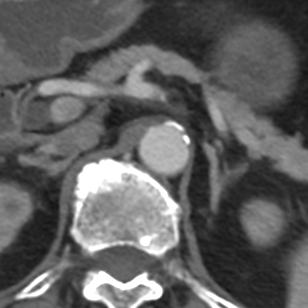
Transverse CT angiography image through the aorta.
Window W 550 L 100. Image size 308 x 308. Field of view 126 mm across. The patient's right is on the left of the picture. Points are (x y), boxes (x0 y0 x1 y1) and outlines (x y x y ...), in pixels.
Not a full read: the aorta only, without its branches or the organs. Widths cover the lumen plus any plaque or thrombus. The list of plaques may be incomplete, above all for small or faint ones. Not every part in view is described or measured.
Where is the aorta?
(140 125 190 174).
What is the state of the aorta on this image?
Single lumen, without aneurysm or stenosis.
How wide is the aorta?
Diameter about 21 mm.
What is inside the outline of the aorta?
Contrast-filled lumen: about 210 HU. Wall calcification: (186 138), along the left anterior wall.